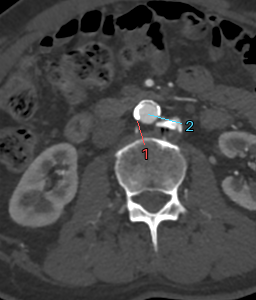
CT angiography of the abdomen, axial slice.
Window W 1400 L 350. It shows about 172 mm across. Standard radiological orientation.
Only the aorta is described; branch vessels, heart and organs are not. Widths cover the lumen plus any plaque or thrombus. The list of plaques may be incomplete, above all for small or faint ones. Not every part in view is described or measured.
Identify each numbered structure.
1. Calcified plaque in the abdominal aorta.
2. Lumen of the abdominal aorta.
No aneurysm, dissection or stenosis here. Atherosclerosis, with calcified plaque.